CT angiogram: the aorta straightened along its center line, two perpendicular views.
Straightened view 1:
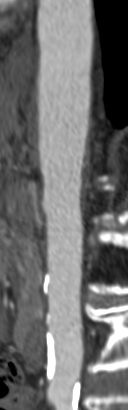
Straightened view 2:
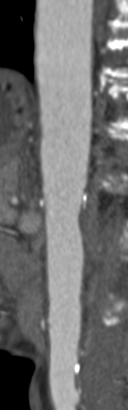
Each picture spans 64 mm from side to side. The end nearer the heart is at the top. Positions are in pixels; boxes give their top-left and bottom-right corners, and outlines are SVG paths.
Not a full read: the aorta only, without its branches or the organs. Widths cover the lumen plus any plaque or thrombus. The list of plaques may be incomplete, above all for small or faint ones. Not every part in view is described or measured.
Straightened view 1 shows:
Aorta from the descending thoracic part to the abdominal part x1=38 y1=0 x2=92 y2=409: single lumen, without aneurysm or stenosis, greatest width here about 26 mm. Non-calcified wall material: (x=82, y=194); (x=83, y=177); outline M87 136L90 137V151L87 155L88 160L85 161L83 155Z. Calcified plaque: (x=46, y=281); (x=49, y=317); (x=51, y=362); (x=75, y=405); (x=76, y=391).
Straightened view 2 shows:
Aorta from the descending thoracic part to the abdominal part x1=36 y1=0 x2=92 y2=409: no aneurysm, dissection or stenosis, up to about 26 mm wide on this picture. Non-calcified wall material: (x=81, y=221). Calcified plaque: (x=77, y=368); (x=84, y=197).
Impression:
No aneurysm, dissection or stenosis here. Atherosclerosis, with calcified plaque and non-calcified plaque or thrombus.